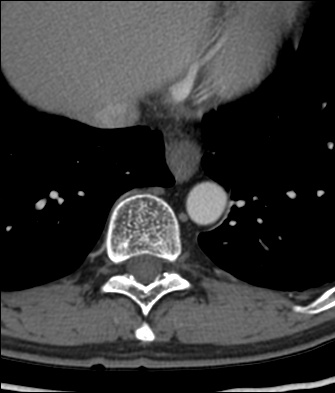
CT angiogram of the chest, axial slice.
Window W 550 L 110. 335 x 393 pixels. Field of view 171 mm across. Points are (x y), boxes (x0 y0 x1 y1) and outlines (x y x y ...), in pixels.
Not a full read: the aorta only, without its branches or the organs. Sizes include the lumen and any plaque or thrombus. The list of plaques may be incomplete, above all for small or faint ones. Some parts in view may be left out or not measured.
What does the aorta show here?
Descending thoracic aorta (187 183 226 223): single lumen, without aneurysm or stenosis, 22 x 19 mm. Contrast-filled lumen: near 200 HU.